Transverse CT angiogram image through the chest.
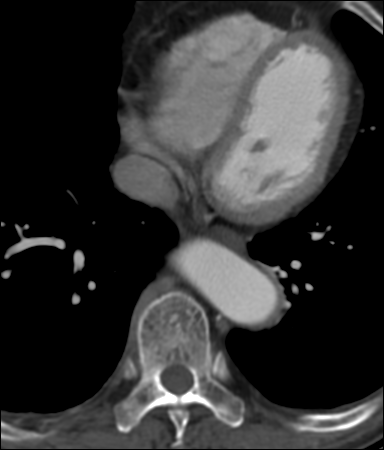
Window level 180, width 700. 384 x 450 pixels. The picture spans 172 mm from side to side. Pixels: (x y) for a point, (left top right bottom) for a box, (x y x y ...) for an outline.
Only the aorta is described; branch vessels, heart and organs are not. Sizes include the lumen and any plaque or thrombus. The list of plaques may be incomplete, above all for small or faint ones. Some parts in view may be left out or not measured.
FINDINGS
Descending thoracic aorta outline (196 242 213 243 225 249 256 269 272 284 275 303 261 320 238 321 225 314 185 274 179 263 179 255): single lumen, without aneurysm or stenosis, seen along its length, about 24 mm in width. Patent lumen: near 300 HU.
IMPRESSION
No aneurysm, dissection or stenosis here.